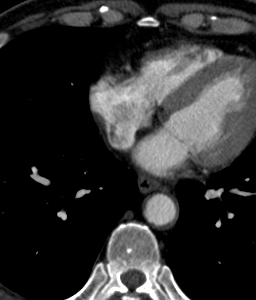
CT angiogram of the chest, axial slice.
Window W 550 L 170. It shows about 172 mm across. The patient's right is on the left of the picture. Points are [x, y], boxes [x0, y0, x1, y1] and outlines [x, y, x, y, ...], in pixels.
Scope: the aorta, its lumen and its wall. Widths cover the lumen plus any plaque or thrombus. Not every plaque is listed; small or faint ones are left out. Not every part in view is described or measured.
Aorta:
Descending aorta outline [150, 194, 169, 194, 177, 202, 178, 216, 173, 224, 166, 230, 156, 229, 144, 215, 142, 202]: single lumen, without aneurysm or stenosis, measuring 26 by 24 mm. Patent lumen: outline [157, 195, 166, 196, 170, 199, 174, 209, 173, 217, 161, 224, 150, 221, 146, 215, 149, 201], near 260 HU. Non-calcified wall material: [145, 203], along the right anterior wall; [165, 227], along the left posterior wall.
Impression:
No aneurysm, dissection or stenosis here. Atherosclerosis, with non-calcified plaque or thrombus.